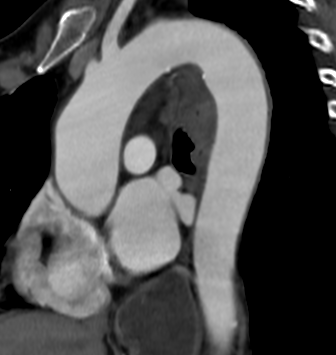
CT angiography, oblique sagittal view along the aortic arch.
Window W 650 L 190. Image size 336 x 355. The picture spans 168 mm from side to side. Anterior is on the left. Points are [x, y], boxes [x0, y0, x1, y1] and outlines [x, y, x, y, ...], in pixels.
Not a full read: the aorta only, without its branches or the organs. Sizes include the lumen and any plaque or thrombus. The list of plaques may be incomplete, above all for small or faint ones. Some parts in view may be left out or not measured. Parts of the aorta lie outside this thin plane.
Findings:
Aorta from the ascending part to the descending thoracic part outline [196, 20, 216, 24, 245, 46, 271, 101, 262, 157, 234, 242, 236, 322, 223, 345, 207, 322, 195, 265, 197, 219, 218, 127, 217, 104, 200, 65, 173, 65, 134, 101, 119, 140, 114, 190, 100, 213, 88, 215, 73, 205, 56, 179, 56, 125, 88, 65, 167, 21]: not aneurysmal, dissected or narrowed, up to about 32 mm wide on this picture.
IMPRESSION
No aneurysm, dissection or stenosis here.